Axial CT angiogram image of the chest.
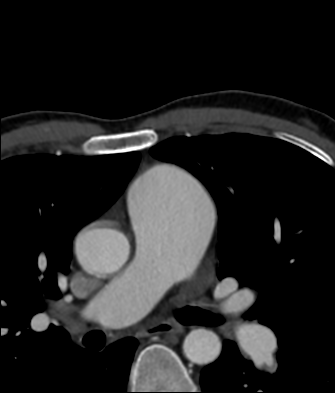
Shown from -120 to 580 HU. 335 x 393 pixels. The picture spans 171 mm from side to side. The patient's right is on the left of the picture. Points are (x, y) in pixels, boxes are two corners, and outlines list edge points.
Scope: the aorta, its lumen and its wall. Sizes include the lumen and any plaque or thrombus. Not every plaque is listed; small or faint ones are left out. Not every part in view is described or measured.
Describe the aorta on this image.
Ascending aorta outline (89, 228) (114, 229) (122, 233) (129, 244) (129, 253) (125, 262) (116, 271) (107, 273) (103, 277) (97, 277) (86, 271) (77, 258) (76, 238) (84, 229): not aneurysmal, dissected or narrowed, diameter about 27 mm. Contrast-filled lumen: about 330 HU.
Descending aorta outline (198, 329) (211, 331) (218, 338) (219, 351) (211, 361) (193, 362) (183, 350) (186, 337) (193, 330): no aneurysm, dissection or stenosis, 19 x 17 mm. Contrast-filled lumen: near 340 HU.